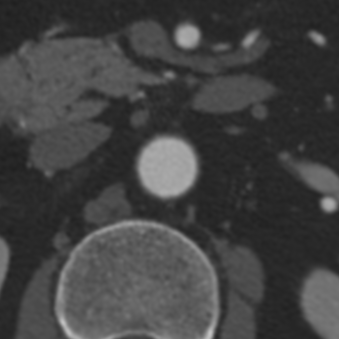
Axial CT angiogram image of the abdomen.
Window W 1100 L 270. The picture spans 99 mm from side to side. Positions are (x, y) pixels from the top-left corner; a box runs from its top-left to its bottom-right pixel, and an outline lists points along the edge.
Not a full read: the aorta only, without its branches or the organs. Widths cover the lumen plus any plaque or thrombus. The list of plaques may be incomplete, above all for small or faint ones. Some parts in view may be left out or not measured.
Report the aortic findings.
[{"segment": "abdominal aorta", "location": "outline (156, 138) (182, 140) (196, 159) (192, 184) (175, 196) (158, 196) (148, 190) (137, 170) (142, 150)", "finding": "not aneurysmal, dissected or narrowed", "size": "about 17 mm across", "contrast-filled lumen": "near 430 HU"}]